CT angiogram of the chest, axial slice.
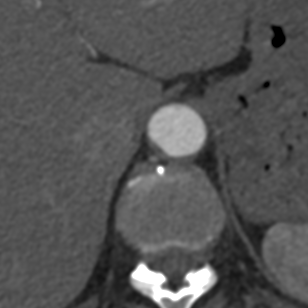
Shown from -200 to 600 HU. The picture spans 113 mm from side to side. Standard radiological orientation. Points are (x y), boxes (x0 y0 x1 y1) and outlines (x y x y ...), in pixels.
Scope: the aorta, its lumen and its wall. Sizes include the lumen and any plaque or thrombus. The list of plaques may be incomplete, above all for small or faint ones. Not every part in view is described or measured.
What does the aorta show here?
Descending thoracic aorta (149 106 205 158): single lumen, without aneurysm or stenosis, about 20 mm across. Lumen: about 340 HU.